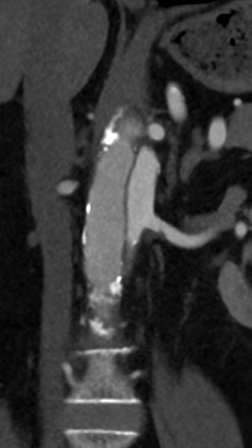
Coronal CT angiography reformat of the abdominal aorta.
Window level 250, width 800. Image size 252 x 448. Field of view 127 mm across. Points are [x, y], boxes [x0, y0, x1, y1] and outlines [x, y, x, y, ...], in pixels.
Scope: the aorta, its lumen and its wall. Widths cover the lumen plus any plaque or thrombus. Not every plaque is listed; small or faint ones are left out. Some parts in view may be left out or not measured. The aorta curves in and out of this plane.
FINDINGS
Abdominal aorta outline [126, 120, 141, 130, 131, 143, 151, 146, 160, 168, 153, 195, 157, 218, 121, 257, 126, 273, 117, 305, 109, 306, 118, 315, 103, 320, 113, 329, 100, 334, 88, 320, 97, 309, 89, 308, 92, 289, 81, 239, 104, 131]: dissection, greatest width here about 33 mm. True lumen: outline [149, 149, 157, 160, 154, 217, 132, 245, 126, 240, 121, 241, 127, 228, 120, 227, 126, 223, 120, 214, 125, 215, 127, 210, 130, 166, 135, 163, 138, 153, 144, 154], about 350 HU. False lumen: outline [101, 302, 108, 306, 107, 318, 97, 312, 96, 304]; outline [126, 120, 138, 123, 140, 133, 131, 138, 134, 156, 124, 185, 124, 207, 118, 215, 118, 226, 123, 229, 118, 237, 121, 272, 106, 293, 99, 295, 85, 272, 89, 191, 102, 153, 120, 140, 123, 132, 118, 129]. Non-calcified plaque or thrombus: [111, 312]; [137, 147]. Calcified plaque: [84, 238]; [88, 208]; [102, 331]; [109, 138]; [118, 279].
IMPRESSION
Dissection of the abdominal aorta. Calcified plaque.